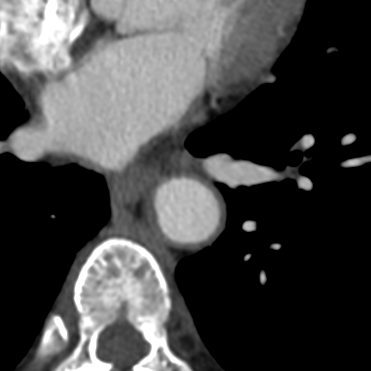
Transverse CT angiogram image through the chest.
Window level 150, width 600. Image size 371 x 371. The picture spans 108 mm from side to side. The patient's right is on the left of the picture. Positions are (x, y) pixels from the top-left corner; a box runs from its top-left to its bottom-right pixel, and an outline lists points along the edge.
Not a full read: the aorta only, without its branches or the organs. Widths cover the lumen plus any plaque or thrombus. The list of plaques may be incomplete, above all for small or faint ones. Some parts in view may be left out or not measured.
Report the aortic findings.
[{"segment": "descending thoracic aorta", "location": "outline (177, 177) (199, 177) (209, 182) (223, 201) (223, 224) (218, 234) (199, 248) (177, 248) (167, 243) (153, 224) (157, 192)", "finding": "not aneurysmal, dissected or narrowed", "size": "about 21 mm across", "patent lumen": "outline (171, 180) (197, 182) (212, 197) (216, 222) (207, 236) (179, 241) (162, 229) (157, 192)", "non-calcified wall material": "outline (208, 183) (223, 201) (223, 224) (219, 230) (214, 227) (217, 208) (206, 190), along the left wall"}]